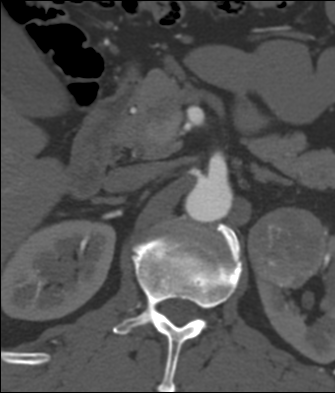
Transverse CT angiogram image through the aorta.
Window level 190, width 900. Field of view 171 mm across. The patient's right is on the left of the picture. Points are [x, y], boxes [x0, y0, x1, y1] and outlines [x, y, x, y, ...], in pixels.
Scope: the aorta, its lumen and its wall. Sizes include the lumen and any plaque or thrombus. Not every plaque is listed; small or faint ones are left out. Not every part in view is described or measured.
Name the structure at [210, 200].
Lumen of the aorta.
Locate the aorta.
Outline [208, 178, 218, 178, 227, 184, 231, 193, 231, 204, 227, 212, 218, 219, 198, 220, 187, 211, 187, 197, 199, 181].
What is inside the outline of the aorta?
Lumen: about 350 HU.
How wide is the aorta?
Measuring 25 by 21 mm.
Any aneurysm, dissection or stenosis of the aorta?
Not aneurysmal, dissected or narrowed.